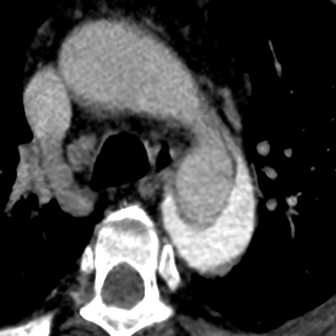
Axial CT angiogram image of the upper chest.
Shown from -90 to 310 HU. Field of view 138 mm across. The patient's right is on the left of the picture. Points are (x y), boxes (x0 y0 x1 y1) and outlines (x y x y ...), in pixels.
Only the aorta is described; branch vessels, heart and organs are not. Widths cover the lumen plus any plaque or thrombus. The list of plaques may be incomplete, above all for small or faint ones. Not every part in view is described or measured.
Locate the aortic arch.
Outline (99 19 125 19 149 30 243 150 253 188 253 230 235 266 223 276 194 268 172 248 164 227 166 190 197 140 188 123 132 106 93 108 68 87 64 45).
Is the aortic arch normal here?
Partly dissected.
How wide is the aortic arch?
Seen along its length, about 36 mm in width.
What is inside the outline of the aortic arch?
True lumen: outline (99 22 105 28 120 25 138 40 145 37 162 53 166 50 189 76 200 119 187 121 181 110 174 116 139 109 128 99 100 101 78 93 63 75 63 61 68 60 64 45 73 50 70 40); outline (211 130 220 140 218 148 230 160 229 175 222 170 215 174 231 181 233 197 222 213 210 215 212 219 190 219 178 201 177 174 189 154 202 143 210 144). False lumen: outline (236 154 253 188 253 230 245 247 230 261 200 271 172 245 164 227 162 202 167 190 171 190 179 217 185 223 206 221 209 226 231 205), about 270 HU. Non-calcified wall material: outline (102 19 125 19 140 24 153 34 156 41 145 36 138 39 130 29 126 32 120 24 105 25), about 70 HU.